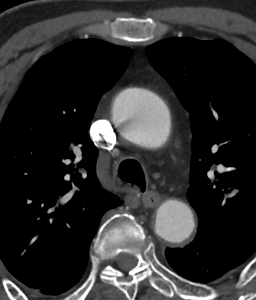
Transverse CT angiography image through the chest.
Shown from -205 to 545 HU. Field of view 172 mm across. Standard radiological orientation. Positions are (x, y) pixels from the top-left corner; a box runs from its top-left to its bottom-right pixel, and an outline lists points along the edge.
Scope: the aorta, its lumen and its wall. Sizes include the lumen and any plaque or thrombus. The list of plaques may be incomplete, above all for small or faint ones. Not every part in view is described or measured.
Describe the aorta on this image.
Ascending aorta (113, 89)-(169, 146): borderline calibre; not dissected or narrowed, short axis about 35 mm (oblique cut).
Descending thoracic aorta (151, 200)-(193, 241): not aneurysmal, dissected or narrowed, diameter about 28 mm. Lumen: about 300 HU. Non-calcified plaque or thrombus: (153, 220), on the right side.